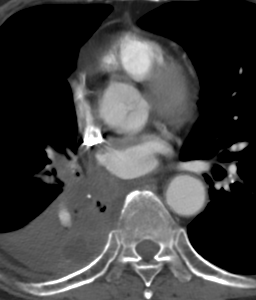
Axial CT angiography image of the chest.
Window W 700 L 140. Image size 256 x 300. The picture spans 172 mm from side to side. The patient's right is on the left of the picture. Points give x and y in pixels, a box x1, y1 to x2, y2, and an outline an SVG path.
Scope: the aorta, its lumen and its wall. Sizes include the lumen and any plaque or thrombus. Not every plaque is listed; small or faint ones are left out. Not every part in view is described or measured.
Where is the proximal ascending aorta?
x1=100 y1=83 x2=147 y2=131.
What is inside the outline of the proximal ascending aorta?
Lumen: about 250 HU.
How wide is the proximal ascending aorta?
About 30 mm wide, cut at a slant.
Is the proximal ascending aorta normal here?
No aneurysm, dissection or stenosis.
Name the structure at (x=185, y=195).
Lumen of the descending aorta.
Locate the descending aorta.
x1=166 y1=176 x2=204 y2=214.
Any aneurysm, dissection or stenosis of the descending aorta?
Single lumen, without aneurysm or stenosis.
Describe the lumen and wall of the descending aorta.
Lumen: about 270 HU.
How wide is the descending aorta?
About 26 mm across.